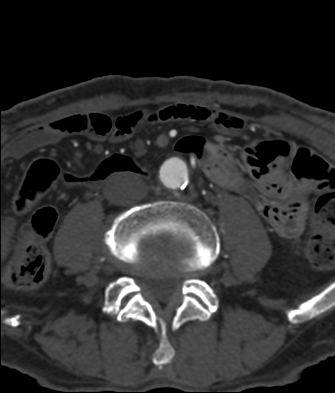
Transverse CT angiography image through the abdomen.
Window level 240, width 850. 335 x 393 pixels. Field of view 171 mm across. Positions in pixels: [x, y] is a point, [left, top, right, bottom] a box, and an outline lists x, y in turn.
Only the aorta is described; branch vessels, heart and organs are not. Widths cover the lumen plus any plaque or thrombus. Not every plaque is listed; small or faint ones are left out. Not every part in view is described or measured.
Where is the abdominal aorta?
[160, 159, 189, 189].
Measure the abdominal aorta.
Measuring 17 by 15 mm.
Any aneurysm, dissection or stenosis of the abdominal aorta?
Single lumen, without aneurysm or stenosis.
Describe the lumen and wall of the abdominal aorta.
Lumen: near 390 HU. Calcified plaque: [183, 186], on the left posterior side.